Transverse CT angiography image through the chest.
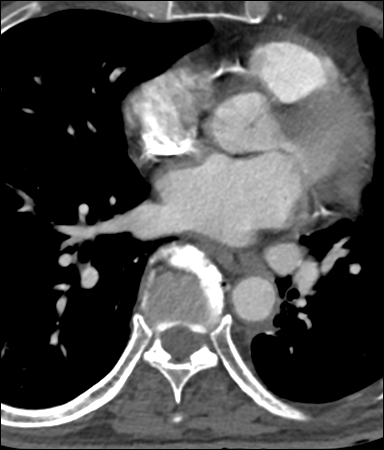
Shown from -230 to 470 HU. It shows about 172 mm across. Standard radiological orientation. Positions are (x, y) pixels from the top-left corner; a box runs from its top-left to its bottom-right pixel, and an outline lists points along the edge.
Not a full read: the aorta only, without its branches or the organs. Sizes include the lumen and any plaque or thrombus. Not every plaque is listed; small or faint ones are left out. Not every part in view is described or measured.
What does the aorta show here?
Descending thoracic aorta (234, 278)-(273, 318): no aneurysm, dissection or stenosis, 19 x 18 mm.